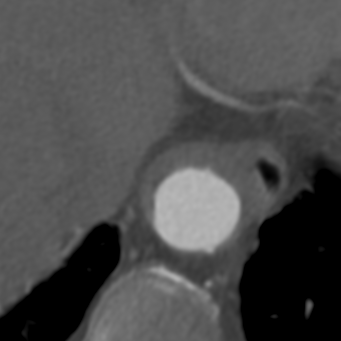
CT angiography of the aorta, axial slice.
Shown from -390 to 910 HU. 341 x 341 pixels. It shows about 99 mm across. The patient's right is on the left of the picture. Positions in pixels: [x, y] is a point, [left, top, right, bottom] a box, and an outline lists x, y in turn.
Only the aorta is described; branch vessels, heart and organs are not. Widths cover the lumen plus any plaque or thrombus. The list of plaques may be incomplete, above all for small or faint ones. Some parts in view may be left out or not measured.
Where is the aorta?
[141, 140, 259, 254].
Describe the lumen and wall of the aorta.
Contrast-filled lumen: [195, 208]. Non-calcified wall material: [205, 155], on the anterior side.
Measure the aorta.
Diameter about 34 mm.
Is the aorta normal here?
Mild dilatation; no dissection or stenosis.